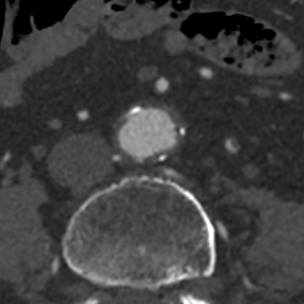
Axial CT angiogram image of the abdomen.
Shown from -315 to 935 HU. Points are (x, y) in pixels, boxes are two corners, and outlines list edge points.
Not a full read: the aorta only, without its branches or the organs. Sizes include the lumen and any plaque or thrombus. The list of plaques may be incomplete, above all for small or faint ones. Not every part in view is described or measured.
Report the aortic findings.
[{"segment": "abdominal aorta", "location": "(113, 100)-(185, 166)", "finding": "single lumen, without aneurysm or stenosis", "lumen": "outline (147, 109) (157, 109) (169, 119) (174, 142) (137, 157) (122, 147) (120, 130) (132, 116), near 430 HU", "non-calcified wall material": "(153, 158), on the posterior side, near 70 HU", "wall calcification": "(135, 110), on the right anterior side; (162, 157), on the left posterior side; (182, 131), along the left wall"}]